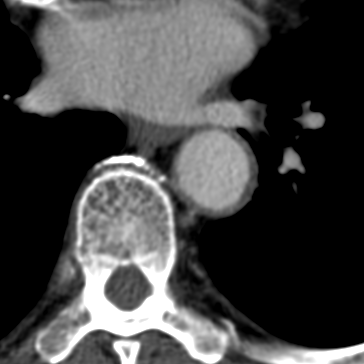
Transverse CT angiography image through the chest.
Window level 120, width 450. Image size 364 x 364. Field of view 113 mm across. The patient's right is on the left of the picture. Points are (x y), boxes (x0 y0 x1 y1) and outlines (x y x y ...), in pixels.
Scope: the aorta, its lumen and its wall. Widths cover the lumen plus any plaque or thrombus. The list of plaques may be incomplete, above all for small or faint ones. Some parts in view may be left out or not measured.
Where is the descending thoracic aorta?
Outline (201 130 236 133 253 150 255 187 249 200 235 211 198 211 185 200 174 180 177 150 188 137).
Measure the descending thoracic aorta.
Measuring 27 by 26 mm.
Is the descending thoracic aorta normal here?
No aneurysm, dissection or stenosis.
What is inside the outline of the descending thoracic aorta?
Patent lumen: (213 169), about 190 HU. Non-calcified wall material: outline (252 174 255 176 253 193 242 207 237 207 235 204), on the left posterior side; (251 159), on the left anterior side.